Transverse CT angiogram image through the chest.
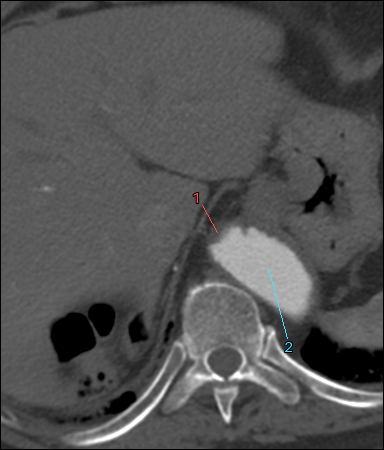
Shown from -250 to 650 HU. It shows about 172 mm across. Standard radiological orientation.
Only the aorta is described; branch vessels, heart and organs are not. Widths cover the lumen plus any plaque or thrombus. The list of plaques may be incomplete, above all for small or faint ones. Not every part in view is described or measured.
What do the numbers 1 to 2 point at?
1. Non-calcified wall material in the descending thoracic aorta.
2. Patent lumen of the descending thoracic aorta.
No dissection or stenosis here. Non-calcified plaque or thrombus.